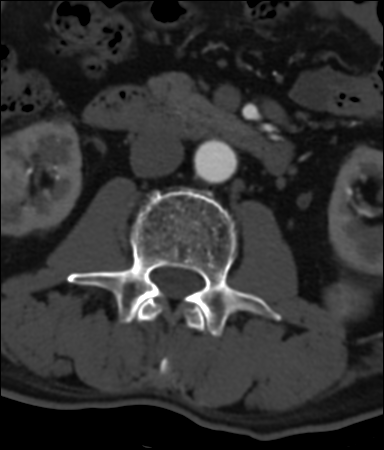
Axial CT angiogram image of the abdomen.
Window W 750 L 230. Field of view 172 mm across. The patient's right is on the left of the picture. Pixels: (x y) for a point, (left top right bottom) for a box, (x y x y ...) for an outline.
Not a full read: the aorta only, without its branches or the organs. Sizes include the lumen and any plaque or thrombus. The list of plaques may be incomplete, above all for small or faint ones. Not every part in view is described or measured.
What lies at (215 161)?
Lumen of the abdominal aorta.
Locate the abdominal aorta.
(195 140 236 182).
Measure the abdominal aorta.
20 x 19 mm.
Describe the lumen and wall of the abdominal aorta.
Lumen: about 360 HU.
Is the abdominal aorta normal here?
Not aneurysmal, dissected or narrowed.